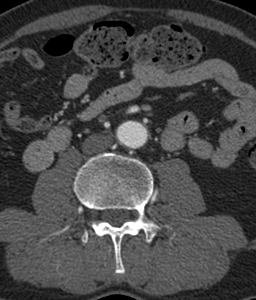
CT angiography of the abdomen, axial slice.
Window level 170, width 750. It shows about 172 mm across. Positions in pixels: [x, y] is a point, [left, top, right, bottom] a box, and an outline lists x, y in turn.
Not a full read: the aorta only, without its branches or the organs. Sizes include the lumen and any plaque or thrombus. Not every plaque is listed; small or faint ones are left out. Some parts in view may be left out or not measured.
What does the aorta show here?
Abdominal aorta outline [126, 122, 139, 123, 145, 129, 146, 138, 141, 145, 131, 147, 119, 139, 117, 131, 119, 127]: not aneurysmal, dissected or narrowed, measuring 20 by 17 mm.